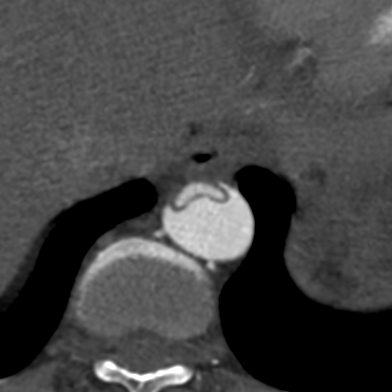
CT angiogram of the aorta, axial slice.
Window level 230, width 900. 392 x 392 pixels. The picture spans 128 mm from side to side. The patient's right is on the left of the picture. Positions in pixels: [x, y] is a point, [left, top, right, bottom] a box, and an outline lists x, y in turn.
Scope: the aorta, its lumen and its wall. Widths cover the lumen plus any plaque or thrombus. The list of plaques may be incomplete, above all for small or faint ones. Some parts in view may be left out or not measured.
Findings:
Aorta [162, 183, 252, 262]: dissection, measuring 30 by 25 mm. True lumen: [193, 190], on the right anterior side, near 400 HU. False lumen: outline [231, 193, 250, 211, 252, 237, 241, 254, 208, 262, 180, 246, 164, 230, 165, 210, 181, 212, 190, 201, 198, 201, 200, 197, 223, 205], about 470 HU.
IMPRESSION
Dissection of the aorta.